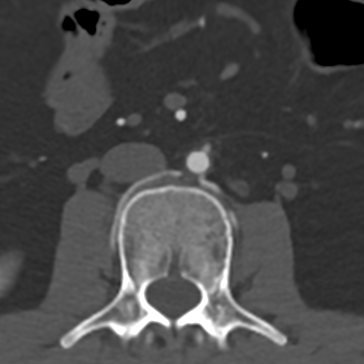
Transverse CT angiogram image through the abdomen.
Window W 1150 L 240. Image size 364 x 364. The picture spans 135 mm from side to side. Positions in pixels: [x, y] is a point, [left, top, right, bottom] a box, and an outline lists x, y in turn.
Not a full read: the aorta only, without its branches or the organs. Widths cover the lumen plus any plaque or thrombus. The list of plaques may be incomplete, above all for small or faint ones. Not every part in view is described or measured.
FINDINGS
Abdominal aorta outline [191, 153, 202, 153, 208, 158, 208, 166, 202, 172, 195, 172, 187, 166, 187, 157]: unremarkable, measuring 8 by 7 mm.
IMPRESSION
Normal aorta here.